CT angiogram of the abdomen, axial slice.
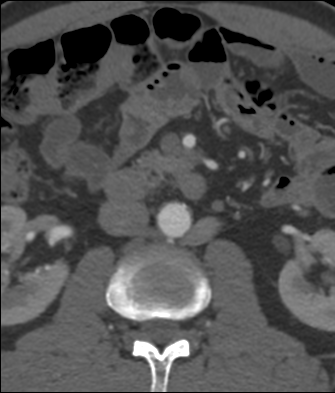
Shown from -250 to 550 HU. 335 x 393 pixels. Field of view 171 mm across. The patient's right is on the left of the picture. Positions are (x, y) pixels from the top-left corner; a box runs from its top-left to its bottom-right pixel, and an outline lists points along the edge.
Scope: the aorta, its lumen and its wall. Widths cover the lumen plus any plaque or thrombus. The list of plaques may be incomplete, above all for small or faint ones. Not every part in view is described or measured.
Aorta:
Abdominal aorta (159, 204)-(189, 236): not aneurysmal, dissected or narrowed, diameter about 17 mm.
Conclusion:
No aneurysm, dissection or stenosis here.